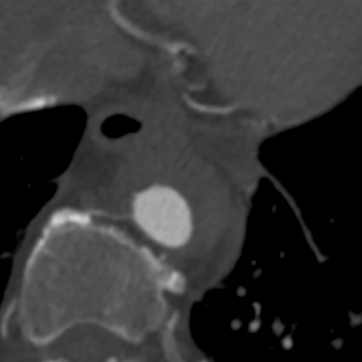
Transverse CT angiogram image through the chest.
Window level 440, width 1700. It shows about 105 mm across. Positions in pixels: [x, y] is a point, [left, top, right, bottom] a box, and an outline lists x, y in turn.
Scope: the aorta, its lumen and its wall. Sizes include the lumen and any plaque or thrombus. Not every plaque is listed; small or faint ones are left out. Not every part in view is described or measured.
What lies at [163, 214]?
True lumen of the descending aorta.
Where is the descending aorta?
[117, 139, 234, 250].
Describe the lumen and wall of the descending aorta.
True lumen: outline [152, 185, 175, 189, 190, 208, 192, 232, 178, 248, 150, 239, 131, 217, 134, 194], on the right posterior side, about 690 HU. False lumen: [194, 174], about 50 HU.
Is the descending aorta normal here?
Dissection, with two lumens.
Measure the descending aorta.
Short axis about 32 mm (oblique cut).